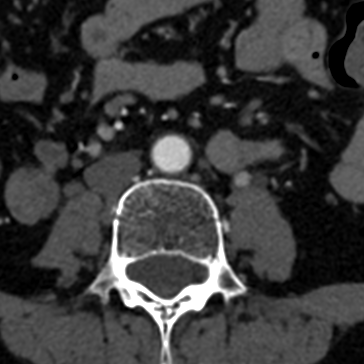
CT angiography of the abdomen, axial slice.
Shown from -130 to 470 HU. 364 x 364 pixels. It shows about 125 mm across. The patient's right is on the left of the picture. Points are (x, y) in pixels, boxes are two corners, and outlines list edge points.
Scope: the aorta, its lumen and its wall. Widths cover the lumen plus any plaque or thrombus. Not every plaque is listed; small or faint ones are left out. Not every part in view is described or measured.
Aorta:
Abdominal aorta (154, 137)-(188, 171): single lumen, without aneurysm or stenosis, 12 x 12 mm.
Impression:
No aneurysm, dissection or stenosis here.